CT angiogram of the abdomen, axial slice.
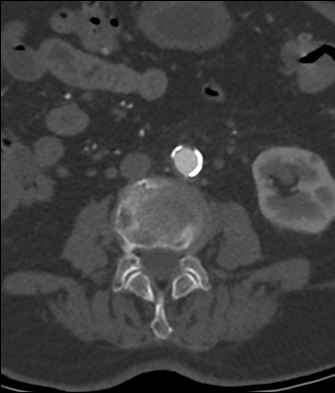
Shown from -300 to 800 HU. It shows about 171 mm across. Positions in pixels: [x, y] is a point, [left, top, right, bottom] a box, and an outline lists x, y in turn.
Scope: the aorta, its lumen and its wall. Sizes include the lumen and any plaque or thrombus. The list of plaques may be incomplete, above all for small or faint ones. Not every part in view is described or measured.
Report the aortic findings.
[{"segment": "abdominal aorta", "location": "[172, 147, 203, 175]", "finding": "single lumen, without aneurysm or stenosis", "size": "17 x 14 mm", "patent lumen": "[186, 161]", "calcified plaque": "[178, 148], along the right anterior wall; [195, 172], along the left posterior wall"}]